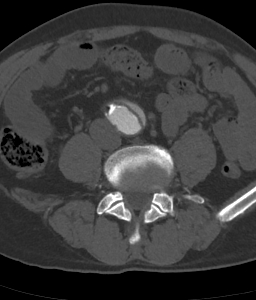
CT angiogram of the abdomen, axial slice.
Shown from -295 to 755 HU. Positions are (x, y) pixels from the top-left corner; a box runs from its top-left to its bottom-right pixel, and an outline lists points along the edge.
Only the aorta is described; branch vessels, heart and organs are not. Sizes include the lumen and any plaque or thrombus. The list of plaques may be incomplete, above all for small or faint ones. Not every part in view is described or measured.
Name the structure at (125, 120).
True lumen of the abdominal aorta.
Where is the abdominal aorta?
Outline (124, 102) (134, 104) (144, 115) (144, 125) (140, 128) (138, 133) (126, 134) (118, 130) (105, 116) (108, 104) (115, 103) (117, 105) (121, 105).
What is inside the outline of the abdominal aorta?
True lumen: (125, 120), near 380 HU. False lumen: (138, 110), along the left anterior wall, near 240 HU. Calcified plaque: (111, 109), on the right anterior side.
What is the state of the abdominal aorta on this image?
Dissection.